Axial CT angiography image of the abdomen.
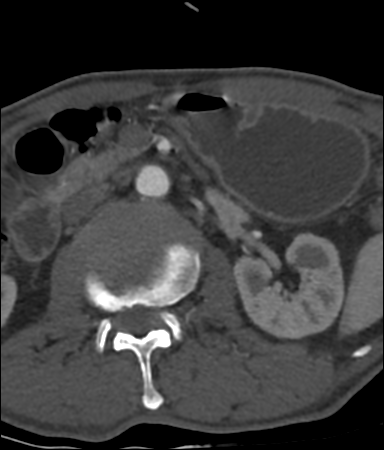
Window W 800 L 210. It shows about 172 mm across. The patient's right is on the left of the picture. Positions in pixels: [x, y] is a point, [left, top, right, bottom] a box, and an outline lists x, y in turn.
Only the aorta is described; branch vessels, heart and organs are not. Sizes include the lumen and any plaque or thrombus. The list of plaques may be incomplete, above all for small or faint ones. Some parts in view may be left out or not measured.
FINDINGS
Abdominal aorta [137, 165, 168, 195]: single lumen, without aneurysm or stenosis, diameter about 14 mm. Lumen: near 350 HU.
Impression:
No aneurysm, dissection or stenosis here.